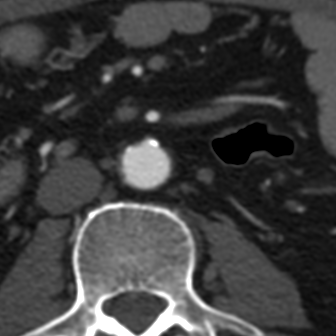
CT angiogram of the abdomen, axial slice.
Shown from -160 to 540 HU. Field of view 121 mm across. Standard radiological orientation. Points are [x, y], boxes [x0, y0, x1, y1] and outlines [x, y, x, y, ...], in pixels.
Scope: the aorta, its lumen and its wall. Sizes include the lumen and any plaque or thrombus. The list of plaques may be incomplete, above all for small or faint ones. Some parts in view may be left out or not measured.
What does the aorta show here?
Abdominal aorta [124, 140, 167, 185]: no aneurysm, dissection or stenosis, diameter about 16 mm. Calcified plaque: [154, 143], along the anterior wall.